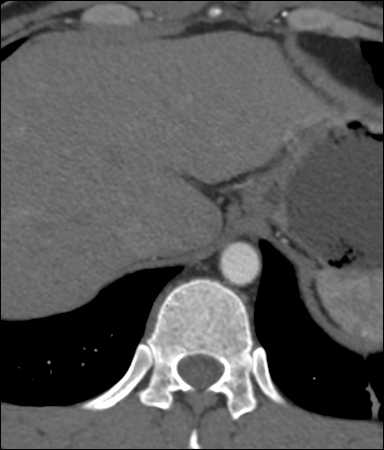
Axial CT angiography image of the aorta.
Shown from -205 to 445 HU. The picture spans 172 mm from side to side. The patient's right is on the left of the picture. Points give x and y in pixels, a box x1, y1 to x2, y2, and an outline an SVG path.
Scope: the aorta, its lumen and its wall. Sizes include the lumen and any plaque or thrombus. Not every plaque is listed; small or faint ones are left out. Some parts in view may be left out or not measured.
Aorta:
Aorta outline M232 245H247L255 253L257 270L248 281H231L224 274L222 258Z: normal, measuring 18 by 16 mm. Contrast-filled lumen: near 260 HU.
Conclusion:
Normal aorta here.